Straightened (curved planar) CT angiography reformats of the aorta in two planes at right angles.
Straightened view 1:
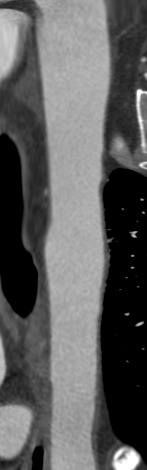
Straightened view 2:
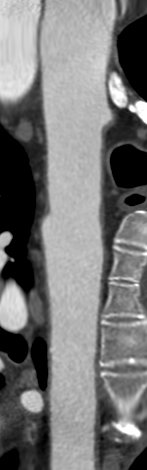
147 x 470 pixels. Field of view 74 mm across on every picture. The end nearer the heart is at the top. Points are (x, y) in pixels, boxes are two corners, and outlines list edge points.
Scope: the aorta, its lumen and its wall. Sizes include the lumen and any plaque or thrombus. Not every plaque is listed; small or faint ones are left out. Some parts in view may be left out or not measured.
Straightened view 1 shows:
Aorta from the ascending part to the descending thoracic part outline (36, 0) (101, 0) (105, 11) (108, 79) (97, 185) (103, 261) (94, 333) (91, 398) (96, 403) (90, 421) (95, 433) (94, 469) (52, 467) (53, 324) (45, 254) (54, 218) (40, 51) (44, 13): single lumen, without aneurysm or stenosis, up to about 34 mm wide on this picture. Non-calcified plaque or thrombus: outline (92, 429) (95, 433) (94, 449) (90, 444) (89, 431), about 50 HU.
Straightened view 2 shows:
Aorta from the ascending part to the descending thoracic part outline (47, 0) (114, 0) (104, 73) (110, 119) (99, 132) (98, 150) (102, 262) (90, 426) (98, 461) (92, 469) (53, 469) (57, 425) (51, 400) (54, 361) (49, 351) (53, 307) (42, 227) (52, 212) (40, 46): no aneurysm, dissection or stenosis, up to about 34 mm wide on this picture.
Impression:
No aneurysm, dissection or stenosis here. Atherosclerosis, with non-calcified plaque or thrombus.